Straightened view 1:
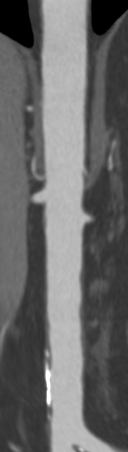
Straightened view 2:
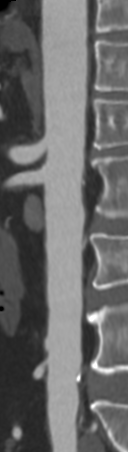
CT angiogram: the aorta straightened along its center line, two perpendicular views.
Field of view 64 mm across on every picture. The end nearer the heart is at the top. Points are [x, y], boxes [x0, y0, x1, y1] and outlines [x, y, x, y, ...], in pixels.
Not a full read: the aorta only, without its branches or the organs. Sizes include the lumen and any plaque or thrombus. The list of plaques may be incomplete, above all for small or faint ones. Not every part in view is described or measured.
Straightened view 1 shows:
Aorta from the descending thoracic part to the abdominal part [38, 0, 94, 451]: single lumen, without aneurysm or stenosis, greatest width here about 22 mm. Calcified plaque: [47, 375].
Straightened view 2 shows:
Aorta from the descending thoracic part to the abdominal part [39, 0, 87, 451]: single lumen, without aneurysm or stenosis, up to about 22 mm wide on this picture. Non-calcified wall material: [79, 425]; [81, 412]. Calcified plaque: [78, 378].
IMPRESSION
No aneurysm, dissection or stenosis here. Atherosclerosis, with calcified and non-calcified wall material.